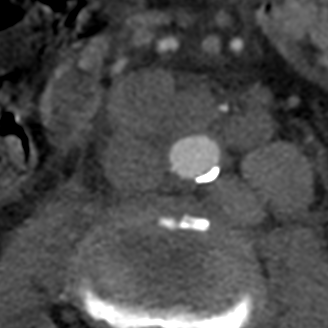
Axial CT angiography image of the abdomen.
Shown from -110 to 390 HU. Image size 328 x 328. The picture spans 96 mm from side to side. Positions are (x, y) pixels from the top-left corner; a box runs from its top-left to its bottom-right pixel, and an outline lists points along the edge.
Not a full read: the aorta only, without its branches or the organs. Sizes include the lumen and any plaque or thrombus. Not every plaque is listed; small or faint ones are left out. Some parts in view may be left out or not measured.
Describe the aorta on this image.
Abdominal aorta (168, 136)-(222, 188): not aneurysmal, dissected or narrowed, 18 x 15 mm.